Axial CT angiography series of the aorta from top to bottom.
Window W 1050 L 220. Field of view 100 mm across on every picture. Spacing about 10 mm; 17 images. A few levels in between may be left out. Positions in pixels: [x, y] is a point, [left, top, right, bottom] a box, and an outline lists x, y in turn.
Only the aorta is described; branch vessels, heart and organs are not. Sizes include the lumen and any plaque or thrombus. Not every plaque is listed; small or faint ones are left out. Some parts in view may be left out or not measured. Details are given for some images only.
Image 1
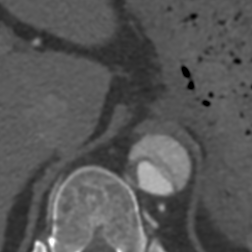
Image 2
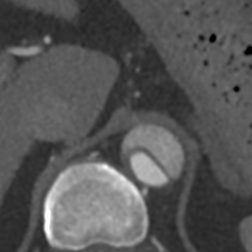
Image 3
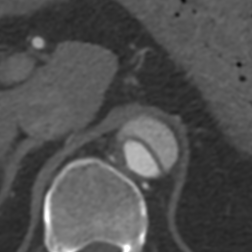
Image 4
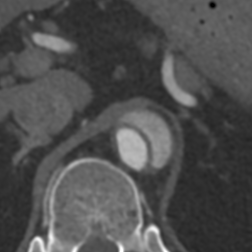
Image 3. Aorta [122, 117, 176, 176]: dissection, with two lumens, 24 x 21 mm. True lumen: [139, 159], along the right posterior wall. False lumen: [158, 138], on the left anterior side, near 250 HU.
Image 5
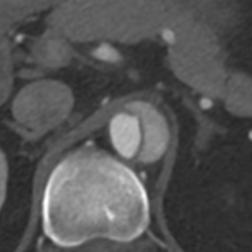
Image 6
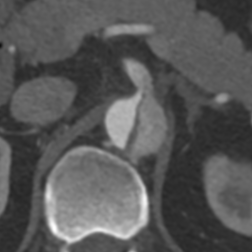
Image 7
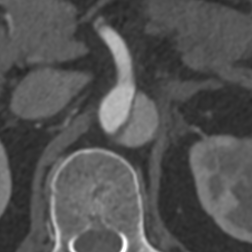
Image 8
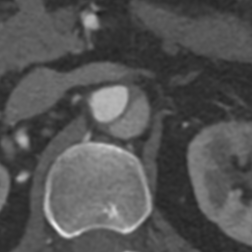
Image 6. Aorta [105, 90, 163, 156]: dissection, with two lumens, measuring 25 by 23 mm. True lumen: [120, 118], along the right wall. False lumen: [149, 134], on the left side, about 230 HU.
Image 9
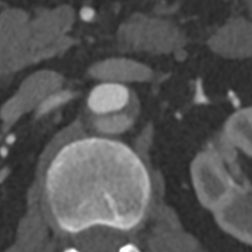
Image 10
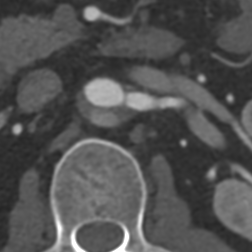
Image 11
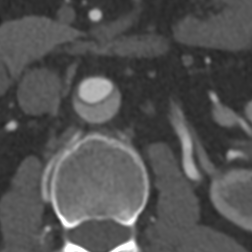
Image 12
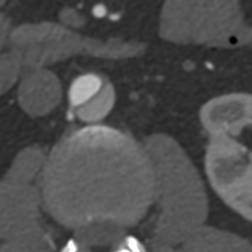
Image 11. Abdominal aorta [76, 78, 117, 121]: dissection, diameter about 17 mm. True lumen: [92, 89], along the anterior wall. False lumen: [97, 113], along the posterior wall, about 220 HU.
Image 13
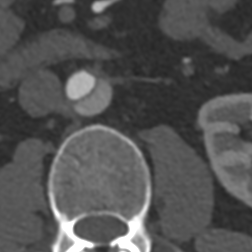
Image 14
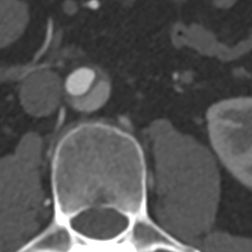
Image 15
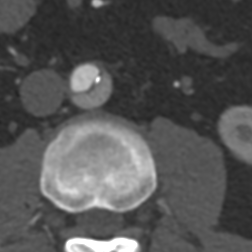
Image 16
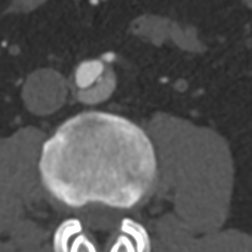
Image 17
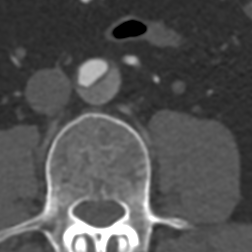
Image 13. Abdominal aorta [66, 71, 109, 114]: dissection, with two lumens, 19 x 15 mm. True lumen: [79, 85], on the right anterior side. False lumen: [98, 101], on the left posterior side, about 220 HU.
IMPRESSION
Dissection of the aorta, seen from images 1 to 17, widest on image 6 (short axis about 23 mm). Calcified plaque.